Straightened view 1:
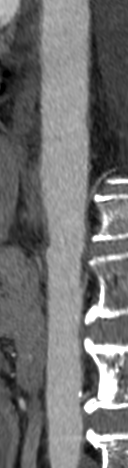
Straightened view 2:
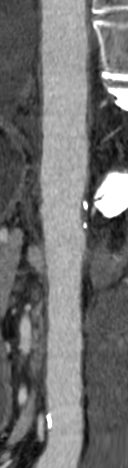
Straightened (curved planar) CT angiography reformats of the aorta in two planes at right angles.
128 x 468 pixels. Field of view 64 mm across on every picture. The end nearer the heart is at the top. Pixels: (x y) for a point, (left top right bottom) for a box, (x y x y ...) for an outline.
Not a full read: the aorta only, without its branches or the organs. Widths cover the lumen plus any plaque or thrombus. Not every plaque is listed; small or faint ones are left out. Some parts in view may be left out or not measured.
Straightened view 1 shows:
Aorta from the descending thoracic part to the abdominal part: outline (43 0 87 0 88 9 87 178 77 332 83 387 78 404 83 419 76 467 52 467 46 423 49 266 42 244 46 217 40 177)
- finding: no aneurysm, dissection or stenosis
- size: up to about 23 mm wide on this picture
- non-calcified wall material: (47 239)
- wall calcification: (80 394)
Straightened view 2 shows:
Aorta from the descending thoracic part to the abdominal part: outline (42 0 84 0 85 3 84 125 88 208 84 211 86 241 79 269 79 374 82 389 79 403 83 427 76 467 36 467 46 451 49 436 45 417 49 411 46 401 49 282 40 180 44 152)
- finding: no aneurysm, dissection or stenosis
- size: greatest width here about 24 mm
- non-calcified wall material: (82 215); (85 197)
- wall calcification: (49 420); (85 205); (85 225)
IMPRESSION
No aneurysm, dissection or stenosis here. Atherosclerosis, with calcified plaque and non-calcified plaque or thrombus.